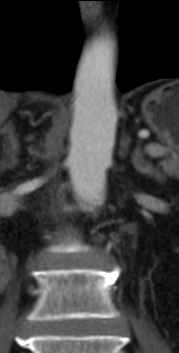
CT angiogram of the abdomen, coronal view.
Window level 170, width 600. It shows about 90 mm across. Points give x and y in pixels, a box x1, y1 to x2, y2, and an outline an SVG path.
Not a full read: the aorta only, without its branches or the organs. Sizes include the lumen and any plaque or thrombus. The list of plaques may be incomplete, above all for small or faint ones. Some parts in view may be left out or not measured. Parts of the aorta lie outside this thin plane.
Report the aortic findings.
Aorta from the diaphragm to the abdominal part: x1=68 y1=39 x2=116 y2=203
- finding: not aneurysmal, dissected or narrowed
- size: up to about 21 mm wide on this picture